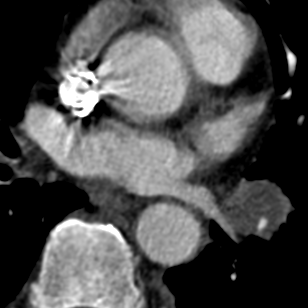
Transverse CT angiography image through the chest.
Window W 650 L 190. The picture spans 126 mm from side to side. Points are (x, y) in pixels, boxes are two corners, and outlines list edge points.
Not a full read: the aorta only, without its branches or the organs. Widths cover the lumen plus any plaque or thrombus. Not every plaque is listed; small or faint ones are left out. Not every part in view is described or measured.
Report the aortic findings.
Proximal ascending aorta outline (128, 34) (156, 36) (180, 54) (187, 69) (187, 86) (176, 110) (164, 115) (134, 115) (126, 107) (126, 102) (104, 80) (104, 74) (108, 70) (106, 54): no aneurysm, dissection or stenosis, about 34 mm across. Lumen: near 310 HU.
Descending thoracic aorta outline (157, 203) (182, 208) (198, 223) (195, 247) (185, 258) (175, 263) (154, 260) (137, 238) (137, 227) (142, 215): not aneurysmal, dissected or narrowed, about 25 mm across.